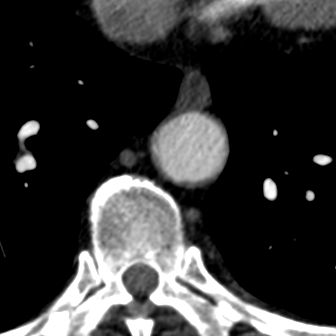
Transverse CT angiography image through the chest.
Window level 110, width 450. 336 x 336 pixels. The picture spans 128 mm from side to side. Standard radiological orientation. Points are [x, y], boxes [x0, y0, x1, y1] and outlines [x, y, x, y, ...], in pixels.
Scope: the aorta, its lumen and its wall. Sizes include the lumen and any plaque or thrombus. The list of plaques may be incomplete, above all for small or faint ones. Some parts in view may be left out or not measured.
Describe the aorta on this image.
Descending thoracic aorta [155, 113, 224, 181]: single lumen, without aneurysm or stenosis, 26 x 26 mm.